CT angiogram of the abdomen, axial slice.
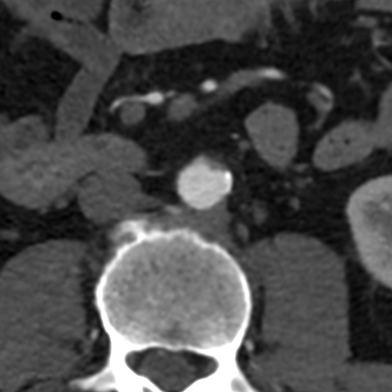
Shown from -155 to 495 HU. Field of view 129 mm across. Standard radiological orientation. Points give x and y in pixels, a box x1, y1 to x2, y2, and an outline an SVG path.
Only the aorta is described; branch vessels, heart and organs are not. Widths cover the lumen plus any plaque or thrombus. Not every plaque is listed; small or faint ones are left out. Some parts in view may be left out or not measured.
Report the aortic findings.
Abdominal aorta: x1=179 y1=156 x2=233 y2=206
- finding: single lumen, without aneurysm or stenosis
- size: short axis about 15 mm (oblique cut)
- lumen: outline M196 162H203L209 170L227 180L220 198L210 206H193L179 192L181 175Z, near 310 HU
- non-calcified plaque or thrombus: (x=209, y=160), on the anterior side, near 100 HU